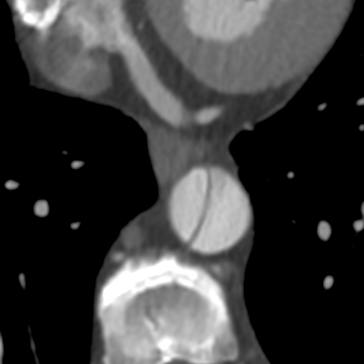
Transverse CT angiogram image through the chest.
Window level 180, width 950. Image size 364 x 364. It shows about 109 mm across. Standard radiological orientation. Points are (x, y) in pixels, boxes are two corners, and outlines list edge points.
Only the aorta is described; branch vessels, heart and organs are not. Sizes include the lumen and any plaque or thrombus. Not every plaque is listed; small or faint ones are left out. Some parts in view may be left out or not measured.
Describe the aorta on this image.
Descending aorta (169, 168)-(249, 252): dissection, diameter about 25 mm. True lumen: outline (193, 168) (212, 170) (213, 198) (207, 215) (187, 242) (172, 227) (169, 196) (174, 184), on the right anterior side. False lumen: (226, 220), along the left posterior wall, near 420 HU.